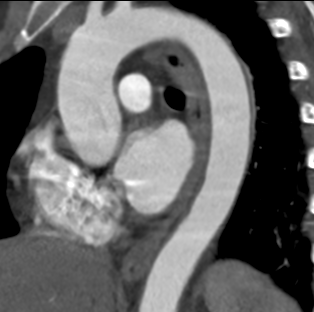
Oblique sagittal (candy-cane) CT angiography reformat of the thoracic aorta.
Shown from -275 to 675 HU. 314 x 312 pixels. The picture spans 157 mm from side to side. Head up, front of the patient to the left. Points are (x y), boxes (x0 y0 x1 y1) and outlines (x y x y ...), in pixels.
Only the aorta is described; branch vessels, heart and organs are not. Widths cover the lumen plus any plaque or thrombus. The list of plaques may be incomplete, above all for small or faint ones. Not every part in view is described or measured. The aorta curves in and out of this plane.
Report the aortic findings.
Aorta from the ascending part to the descending thoracic part (58 1 249 311): unremarkable, up to about 28 mm wide on this picture.